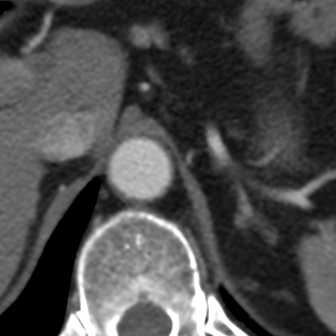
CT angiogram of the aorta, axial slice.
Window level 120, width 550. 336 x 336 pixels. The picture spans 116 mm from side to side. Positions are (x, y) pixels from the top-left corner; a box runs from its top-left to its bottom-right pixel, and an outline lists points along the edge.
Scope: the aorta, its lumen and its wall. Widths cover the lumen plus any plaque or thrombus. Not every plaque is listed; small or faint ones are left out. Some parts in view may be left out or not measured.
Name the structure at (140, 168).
Contrast-filled lumen of the aorta.
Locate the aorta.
(110, 138)-(169, 203).
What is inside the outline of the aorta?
Contrast-filled lumen: about 230 HU. Non-calcified plaque or thrombus: (123, 196), on the right posterior side.
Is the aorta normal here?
Not aneurysmal, dissected or narrowed.
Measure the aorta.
Diameter about 22 mm.